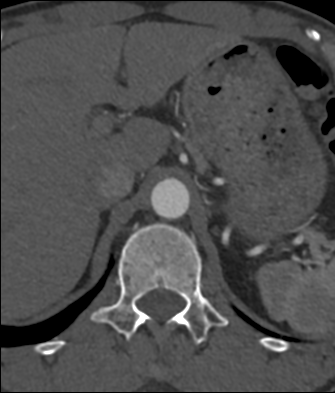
CT angiography of the aorta, axial slice.
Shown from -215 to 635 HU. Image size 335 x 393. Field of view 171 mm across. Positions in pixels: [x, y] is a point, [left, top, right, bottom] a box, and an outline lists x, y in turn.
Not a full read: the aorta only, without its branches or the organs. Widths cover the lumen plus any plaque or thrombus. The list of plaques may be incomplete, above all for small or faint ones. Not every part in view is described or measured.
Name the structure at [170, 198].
Contrast-filled lumen of the aorta.
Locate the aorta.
[152, 178, 188, 216].
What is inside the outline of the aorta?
Contrast-filled lumen: about 330 HU.
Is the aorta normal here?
Unremarkable.
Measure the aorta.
Measuring 20 by 19 mm.